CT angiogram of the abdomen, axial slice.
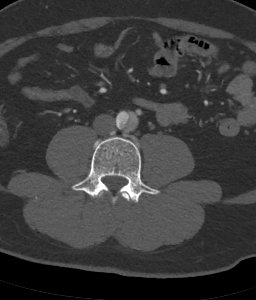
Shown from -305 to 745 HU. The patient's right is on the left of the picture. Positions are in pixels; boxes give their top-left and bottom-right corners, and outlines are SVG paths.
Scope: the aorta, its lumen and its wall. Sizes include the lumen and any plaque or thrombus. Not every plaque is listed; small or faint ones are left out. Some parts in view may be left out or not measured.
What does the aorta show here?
[{"segment": "abdominal aorta", "location": "x1=116 y1=111 x2=136 y2=130", "finding": "dissection, with two lumens", "true lumen": "(x=121, y=119), along the right wall, about 350 HU", "false lumen": "(x=133, y=119), along the left wall, near 200 HU"}]